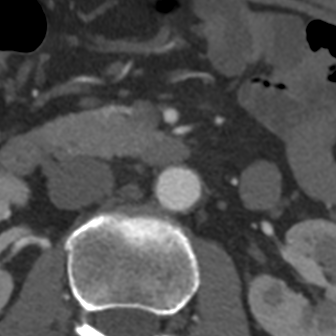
Transverse CT angiogram image through the abdomen.
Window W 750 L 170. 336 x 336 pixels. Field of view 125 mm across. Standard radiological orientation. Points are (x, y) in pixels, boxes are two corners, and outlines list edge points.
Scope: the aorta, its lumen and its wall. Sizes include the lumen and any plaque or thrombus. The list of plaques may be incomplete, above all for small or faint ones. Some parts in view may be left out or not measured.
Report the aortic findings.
Abdominal aorta outline (168, 168) (189, 170) (200, 183) (200, 195) (183, 210) (168, 208) (157, 197) (159, 175): single lumen, without aneurysm or stenosis, about 16 mm across.